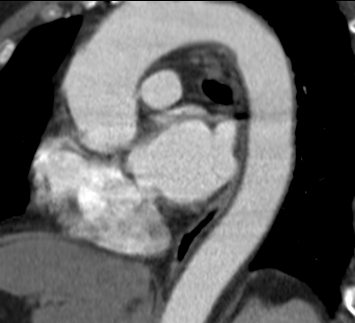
Oblique sagittal (candy-cane) CT angiography reformat of the thoracic aorta.
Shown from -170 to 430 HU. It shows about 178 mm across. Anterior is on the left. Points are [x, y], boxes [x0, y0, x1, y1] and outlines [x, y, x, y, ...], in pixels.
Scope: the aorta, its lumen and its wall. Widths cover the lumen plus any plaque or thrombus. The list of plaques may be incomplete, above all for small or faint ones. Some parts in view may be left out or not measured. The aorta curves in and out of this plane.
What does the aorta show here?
Aorta from the ascending part to the diaphragm: outline [127, 1, 238, 8, 277, 41, 289, 75, 291, 151, 284, 187, 264, 231, 202, 322, 161, 320, 189, 263, 242, 189, 251, 98, 244, 75, 220, 49, 227, 44, 183, 41, 138, 76, 129, 141, 81, 141, 65, 80, 77, 53]
- finding: single lumen, without aneurysm or stenosis
- size: up to about 34 mm wide on this picture
- non-calcified wall material: outline [225, 48, 231, 48, 235, 54, 236, 67, 231, 64, 229, 56, 224, 51], near 50 HU